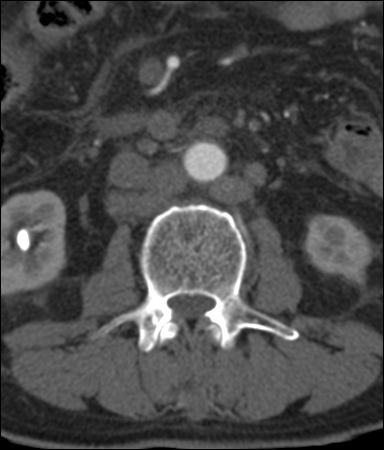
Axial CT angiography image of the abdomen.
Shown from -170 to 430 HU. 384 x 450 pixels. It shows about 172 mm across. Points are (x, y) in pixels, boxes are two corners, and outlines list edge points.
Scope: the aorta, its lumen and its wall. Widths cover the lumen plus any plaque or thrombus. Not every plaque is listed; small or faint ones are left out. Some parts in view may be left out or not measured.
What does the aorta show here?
Abdominal aorta: (183, 141)-(227, 182)
- finding: single lumen, without aneurysm or stenosis
- size: about 19 mm across